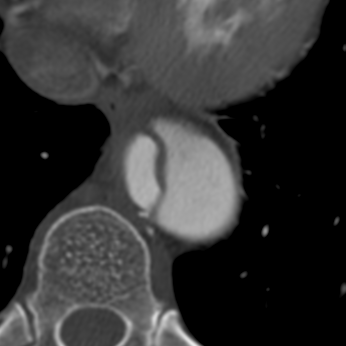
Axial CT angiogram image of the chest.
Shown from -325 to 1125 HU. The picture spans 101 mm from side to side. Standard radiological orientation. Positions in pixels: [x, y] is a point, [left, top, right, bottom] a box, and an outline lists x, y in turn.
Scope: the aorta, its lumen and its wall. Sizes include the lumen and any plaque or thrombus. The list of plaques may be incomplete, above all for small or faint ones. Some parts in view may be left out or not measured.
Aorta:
Descending aorta outline [158, 119, 188, 123, 198, 133, 207, 135, 228, 159, 239, 186, 239, 198, 232, 221, 220, 233, 204, 240, 188, 240, 135, 212, 125, 188, 123, 154, 125, 147]: dissection, with two lumens, short axis about 30 mm (oblique cut). True lumen: outline [141, 134, 157, 143, 157, 182, 152, 184, 152, 209, 148, 213, 141, 212, 132, 202, 123, 172, 125, 147], on the right side. False lumen: outline [158, 119, 190, 125, 195, 133, 207, 135, 228, 159, 239, 194, 232, 221, 220, 233, 204, 240, 188, 240, 165, 230, 153, 218, 153, 197, 164, 191, 164, 144, 152, 128], on the left side, near 590 HU.
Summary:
Dissection of the descending aorta.